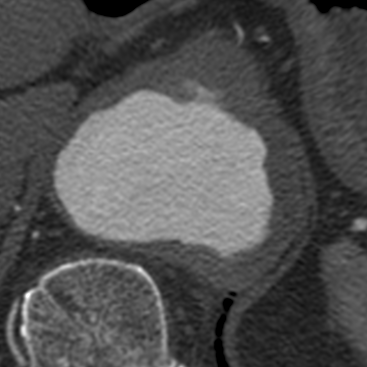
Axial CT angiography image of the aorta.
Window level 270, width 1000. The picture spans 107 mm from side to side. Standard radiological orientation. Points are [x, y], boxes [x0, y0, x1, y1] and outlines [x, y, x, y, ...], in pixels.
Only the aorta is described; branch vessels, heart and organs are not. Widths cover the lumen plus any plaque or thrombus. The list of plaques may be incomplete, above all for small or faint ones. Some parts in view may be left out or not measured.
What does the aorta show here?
[{"segment": "aorta", "location": "[56, 60, 296, 269]", "finding": "aneurysm", "size": "about 60 mm wide, cut at a slant", "patent lumen": "[141, 171]", "non-calcified wall material": "outline [157, 238, 205, 244, 222, 256, 249, 247, 251, 242, 260, 242, 261, 246, 236, 262, 213, 269, 190, 269, 144, 255, 126, 244, 127, 240, 146, 242], along the posterior wall; outline [165, 60, 203, 60, 232, 70, 261, 88, 280, 111, 294, 144, 296, 186, 280, 227, 267, 242, 263, 227, 272, 194, 263, 170, 265, 146, 254, 128, 210, 103, 176, 103, 146, 89, 99, 110, 130, 74], on the left anterior side"}]